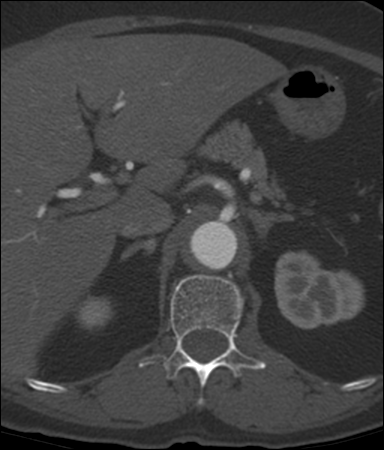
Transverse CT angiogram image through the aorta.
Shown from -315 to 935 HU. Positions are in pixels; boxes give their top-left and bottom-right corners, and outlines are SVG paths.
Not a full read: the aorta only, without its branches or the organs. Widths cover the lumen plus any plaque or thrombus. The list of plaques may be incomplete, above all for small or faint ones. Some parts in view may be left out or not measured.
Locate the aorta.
x1=182 y1=219 x2=236 y2=273.
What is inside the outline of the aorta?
Contrast-filled lumen: outline M209 222L225 225L236 239L233 257L221 267H211L203 263L192 250L191 243L195 231L201 225Z. Non-calcified wall material: outline M192 231L194 233L191 237V251L203 264L210 267L208 273L195 272L183 260L182 252L186 249L182 247L183 242Z, on the right posterior side.
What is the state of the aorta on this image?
No dissection or stenosis seen.